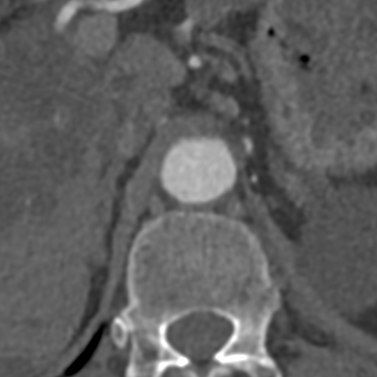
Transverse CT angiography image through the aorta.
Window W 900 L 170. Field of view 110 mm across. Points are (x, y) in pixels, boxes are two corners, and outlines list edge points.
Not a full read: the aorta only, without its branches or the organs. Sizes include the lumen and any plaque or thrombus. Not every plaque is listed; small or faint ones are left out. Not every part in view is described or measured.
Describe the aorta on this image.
[{"segment": "aorta", "location": "outline (181, 139) (219, 139) (226, 146) (235, 165) (235, 179) (216, 198) (181, 202) (162, 185) (162, 163)", "finding": "no aneurysm, dissection or stenosis", "size": "22 x 19 mm"}]